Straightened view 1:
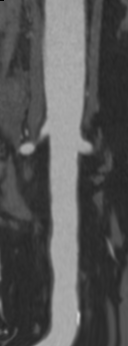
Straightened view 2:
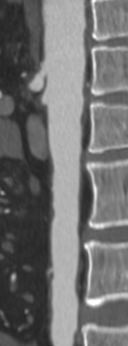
Straightened (curved planar) CT angiography reformats of the aorta in two planes at right angles.
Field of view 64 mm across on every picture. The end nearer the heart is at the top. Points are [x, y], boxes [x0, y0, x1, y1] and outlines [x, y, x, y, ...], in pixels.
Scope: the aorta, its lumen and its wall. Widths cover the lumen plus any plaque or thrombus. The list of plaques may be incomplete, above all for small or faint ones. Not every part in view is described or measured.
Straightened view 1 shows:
Aorta from the diaphragm to the abdominal part: outline [45, 0, 84, 2, 85, 78, 79, 125, 81, 150, 76, 233, 76, 294, 80, 320, 70, 345, 54, 345, 45, 339, 51, 329, 54, 281, 48, 185, 50, 141, 42, 58]
- finding: not aneurysmal, dissected or narrowed
- size: up to about 22 mm wide on this picture
- calcified plaque: [78, 315]
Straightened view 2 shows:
Aorta from the diaphragm to the abdominal part: outline [43, 0, 84, 0, 85, 71, 80, 118, 79, 245, 75, 277, 78, 310, 72, 345, 54, 345, 51, 337, 51, 159, 41, 69, 45, 33]
- finding: not aneurysmal, dissected or narrowed
- size: greatest width here about 21 mm
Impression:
No aneurysm, dissection or stenosis here. Atherosclerosis, with calcified plaque.